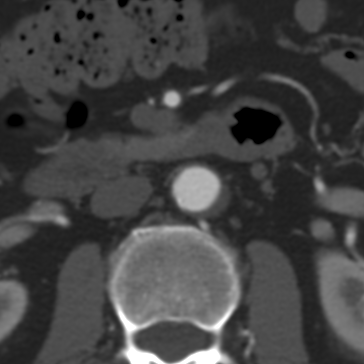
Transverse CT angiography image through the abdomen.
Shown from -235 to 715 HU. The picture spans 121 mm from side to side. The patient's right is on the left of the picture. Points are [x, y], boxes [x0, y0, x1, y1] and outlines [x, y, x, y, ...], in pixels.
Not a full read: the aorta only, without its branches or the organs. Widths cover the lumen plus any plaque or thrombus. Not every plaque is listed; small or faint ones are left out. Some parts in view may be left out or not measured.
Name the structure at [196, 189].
Contrast-filled lumen of the abdominal aorta.
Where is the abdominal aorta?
[172, 167, 220, 212].
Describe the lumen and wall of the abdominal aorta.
Contrast-filled lumen: about 420 HU.
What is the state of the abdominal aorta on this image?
Single lumen, without aneurysm or stenosis.
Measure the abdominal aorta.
Measuring 16 by 15 mm.